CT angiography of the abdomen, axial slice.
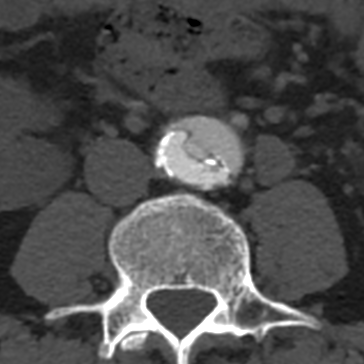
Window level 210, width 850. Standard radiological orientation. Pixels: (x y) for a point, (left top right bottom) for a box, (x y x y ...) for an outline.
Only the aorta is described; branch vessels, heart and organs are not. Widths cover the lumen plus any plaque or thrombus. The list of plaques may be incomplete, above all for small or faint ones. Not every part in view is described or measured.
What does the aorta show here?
Abdominal aorta (153 117 241 189): dissection, with two lumens. True lumen: outline (175 132 184 135 207 156 205 161 198 160 199 167 204 163 216 165 228 175 230 182 191 185 170 173 164 150), on the right posterior side, about 410 HU. False lumen: outline (185 117 207 117 230 127 241 149 241 164 236 173 230 172 231 163 220 150 206 154 190 141 191 132 181 134 177 130 177 123), on the left anterior side, about 280 HU. Wall calcification: (165 140), on the right anterior side.